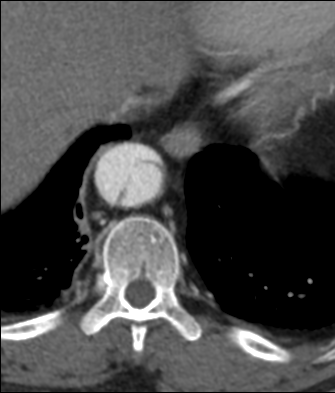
CT angiography of the chest, axial slice.
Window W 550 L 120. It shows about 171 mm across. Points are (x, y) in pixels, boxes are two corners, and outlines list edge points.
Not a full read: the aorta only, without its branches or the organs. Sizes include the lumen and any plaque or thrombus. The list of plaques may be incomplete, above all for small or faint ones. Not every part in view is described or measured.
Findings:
Descending thoracic aorta outline (123, 144) (143, 145) (159, 157) (158, 191) (150, 198) (134, 205) (122, 205) (118, 202) (108, 201) (96, 180) (98, 163) (102, 157) (113, 148): dissection, about 33 mm across. True lumen: (143, 183), along the left posterior wall. False lumen: (116, 166), on the right anterior side, about 270 HU.
IMPRESSION
Dissection of the descending thoracic aorta.